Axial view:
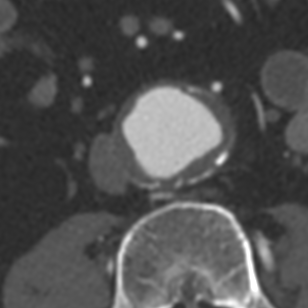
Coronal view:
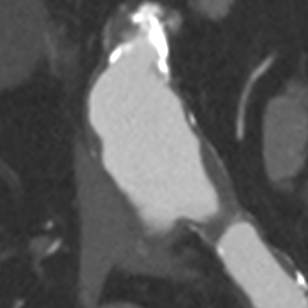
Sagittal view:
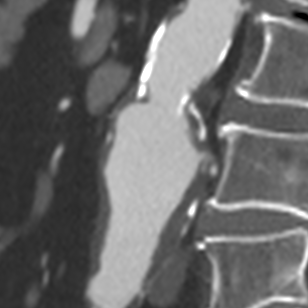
Enlarged CT angiography views of one spot on the aorta in three planes.
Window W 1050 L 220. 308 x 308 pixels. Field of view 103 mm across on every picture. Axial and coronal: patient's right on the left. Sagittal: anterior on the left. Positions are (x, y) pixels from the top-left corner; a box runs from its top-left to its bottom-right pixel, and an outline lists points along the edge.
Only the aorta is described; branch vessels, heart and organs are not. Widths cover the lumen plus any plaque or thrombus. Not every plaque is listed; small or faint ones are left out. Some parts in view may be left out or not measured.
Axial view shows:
Abdominal aorta: outline (174, 84) (199, 86) (223, 104) (231, 124) (227, 158) (192, 185) (153, 187) (135, 179) (122, 166) (116, 154) (114, 134) (122, 114) (134, 102) (156, 88)
- finding: aneurysm
- size: measuring 40 by 34 mm
- patent lumen: (167, 130), about 470 HU
- non-calcified wall material: outline (117, 129) (123, 132) (143, 170) (155, 179) (152, 185) (135, 179) (122, 166) (114, 146), on the right posterior side; outline (177, 84) (188, 84) (191, 92) (200, 87) (209, 96) (214, 95) (223, 104) (231, 124) (229, 146) (213, 160) (213, 168) (188, 179) (181, 171) (218, 142) (220, 130) (199, 103) (176, 89), along the left wall
- calcified plaque: (220, 160), on the left posterior side
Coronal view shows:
Abdominal aorta: outline (123, 2) (176, 11) (166, 36) (169, 83) (195, 135) (219, 156) (241, 222) (120, 214) (127, 205) (86, 136) (96, 130) (84, 92) (100, 75) (101, 33)
- finding: aneurysmal
- size: up to about 33 mm wide on this picture
- patent lumen: (143, 134)
- non-calcified wall material: (121, 25); (226, 207)
- calcified plaque: (114, 56); (163, 49)
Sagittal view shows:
Abdominal aorta: outline (184, 6) (232, 25) (240, 18) (220, 65) (188, 94) (206, 133) (198, 214) (174, 248) (104, 252) (99, 243) (107, 230) (97, 224) (109, 212) (100, 210) (105, 189) (97, 183) (105, 180) (107, 134) (118, 114) (141, 101) (135, 97) (139, 75) (160, 17) (182, 13)
- finding: aneurysm
- size: greatest width here about 32 mm
- patent lumen: (155, 167)
- non-calcified wall material: (106, 206); (170, 231)
- calcified plaque: (145, 74); (183, 100); (222, 55)
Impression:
Aneurysm of the abdominal aorta. Calcified plaque and non-calcified plaque or thrombus.